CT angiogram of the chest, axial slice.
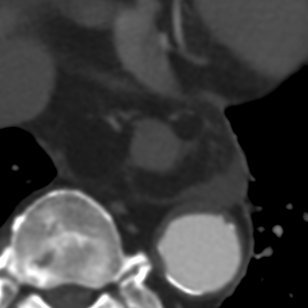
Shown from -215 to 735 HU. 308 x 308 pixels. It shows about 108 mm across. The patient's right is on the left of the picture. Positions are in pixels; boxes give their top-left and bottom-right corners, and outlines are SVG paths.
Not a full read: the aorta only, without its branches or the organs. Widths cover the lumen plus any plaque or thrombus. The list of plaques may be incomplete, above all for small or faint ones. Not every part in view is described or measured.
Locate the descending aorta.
Outline M186 203H209L223 209L236 222L242 236V259L234 277L219 290L203 296L186 294L172 286L155 257V234L159 224L173 209Z.
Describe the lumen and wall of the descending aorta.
Lumen: (x=202, y=250), about 390 HU. Non-calcified plaque or thrombus: outline M186 203H209L222 209V213L182 214L171 219L162 236L156 239L161 221L173 209Z, on the anterior side, near 30 HU. Wall calcification: (x=187, y=290), on the posterior side.
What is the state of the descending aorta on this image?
Mild dilatation; no dissection or stenosis.
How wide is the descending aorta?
Diameter about 32 mm.